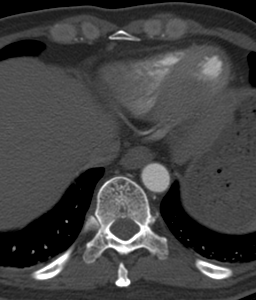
Axial CT angiography image of the chest.
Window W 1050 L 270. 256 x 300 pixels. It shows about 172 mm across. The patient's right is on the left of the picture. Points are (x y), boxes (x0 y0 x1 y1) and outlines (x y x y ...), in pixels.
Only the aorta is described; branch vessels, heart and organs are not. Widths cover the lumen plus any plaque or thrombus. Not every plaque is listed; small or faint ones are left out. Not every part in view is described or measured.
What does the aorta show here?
Descending aorta: outline (150 164 158 164 167 172 168 184 160 191 150 189 143 181 143 170)
- finding: no aneurysm, dissection or stenosis
- size: diameter about 18 mm